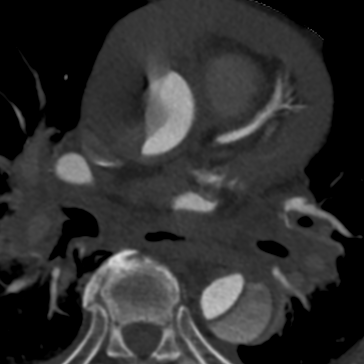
Axial CT angiogram image of the chest.
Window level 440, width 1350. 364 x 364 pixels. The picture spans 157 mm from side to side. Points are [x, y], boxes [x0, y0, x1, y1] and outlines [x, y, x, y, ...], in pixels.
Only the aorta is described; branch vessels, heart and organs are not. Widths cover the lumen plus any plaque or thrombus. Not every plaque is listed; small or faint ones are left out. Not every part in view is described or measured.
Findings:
Ascending aorta [95, 53, 201, 160]: dissection, about 46 mm across. True lumen: outline [154, 68, 160, 75, 166, 71, 181, 75, 192, 93, 195, 110, 186, 136, 168, 151, 148, 157, 141, 153, 141, 146, 146, 140, 149, 72], on the left side, near 600 HU. False lumen: [122, 104], nearly circumferential, near 0 HU.
Descending thoracic aorta [201, 271, 279, 342]: dissected, with a true and a false lumen, diameter about 32 mm. True lumen: outline [232, 273, 240, 273, 243, 278, 242, 290, 237, 300, 225, 312, 213, 319, 207, 319, 202, 314, 202, 290, 215, 279], on the right anterior side, near 680 HU. False lumen: outline [242, 271, 252, 271, 274, 287, 279, 297, 279, 317, 271, 328, 258, 333, 250, 341, 232, 342, 219, 337, 212, 330, 212, 326, 236, 312, 232, 306, 243, 290], on the left posterior side, near 240 HU.
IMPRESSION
Dissection of the ascending aorta and descending thoracic aorta. Stanford type A dissection, since it involves the ascending aorta.